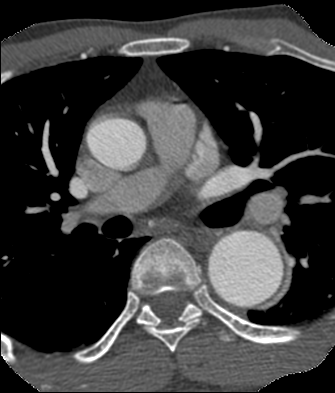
CT angiogram of the chest, axial slice.
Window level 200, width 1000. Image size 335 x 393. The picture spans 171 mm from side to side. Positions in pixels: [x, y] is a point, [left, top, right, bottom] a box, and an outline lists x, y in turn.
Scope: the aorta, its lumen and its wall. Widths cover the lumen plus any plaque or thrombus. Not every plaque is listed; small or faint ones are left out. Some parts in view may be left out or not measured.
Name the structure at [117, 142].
Contrast-filled lumen of the ascending aorta.
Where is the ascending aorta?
[88, 119, 144, 169].
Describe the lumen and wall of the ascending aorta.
Contrast-filled lumen: about 430 HU.
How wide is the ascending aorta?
About 26 mm wide, cut at a slant.
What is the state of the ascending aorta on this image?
No aneurysm, dissection or stenosis.
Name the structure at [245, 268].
Contrast-filled lumen of the descending aorta.
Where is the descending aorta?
[208, 232, 282, 306].
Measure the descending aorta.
Measuring 39 by 38 mm.
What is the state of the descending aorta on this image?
Aneurysm.
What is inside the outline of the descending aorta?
Contrast-filled lumen: about 430 HU.